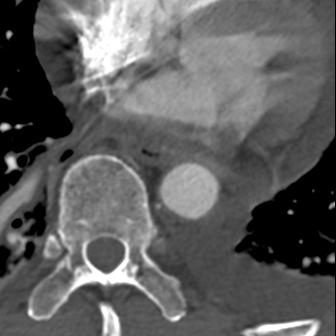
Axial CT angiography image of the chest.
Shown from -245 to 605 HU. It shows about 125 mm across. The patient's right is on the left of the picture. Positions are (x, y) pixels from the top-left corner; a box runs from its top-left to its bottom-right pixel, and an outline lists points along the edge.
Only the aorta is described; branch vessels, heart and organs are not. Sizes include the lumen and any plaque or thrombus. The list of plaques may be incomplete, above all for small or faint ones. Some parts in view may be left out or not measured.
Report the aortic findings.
Descending thoracic aorta outline (183, 164) (200, 166) (216, 182) (211, 206) (198, 215) (178, 212) (168, 206) (163, 197) (165, 179): unremarkable, 20 x 19 mm.